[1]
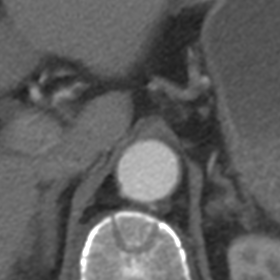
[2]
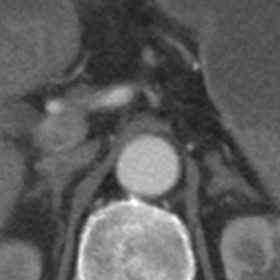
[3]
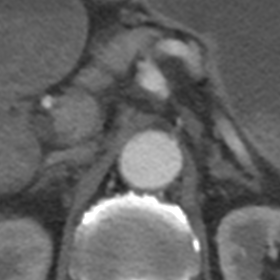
Consecutive axial CT angiogram images running from head to feet.
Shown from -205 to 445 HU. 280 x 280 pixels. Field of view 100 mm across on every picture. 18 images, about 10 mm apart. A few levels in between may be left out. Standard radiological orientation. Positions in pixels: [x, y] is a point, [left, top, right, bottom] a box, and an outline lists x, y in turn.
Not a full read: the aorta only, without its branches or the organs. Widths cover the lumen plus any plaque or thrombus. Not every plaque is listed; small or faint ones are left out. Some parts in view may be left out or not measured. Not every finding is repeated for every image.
Image 2. Aorta outline [143, 138, 162, 140, 176, 156, 176, 176, 172, 184, 159, 193, 132, 192, 118, 176, 122, 152]: not aneurysmal, dissected or narrowed, about 21 mm across.
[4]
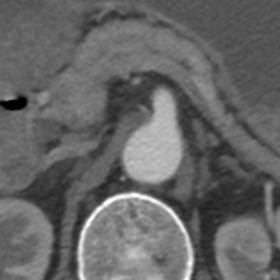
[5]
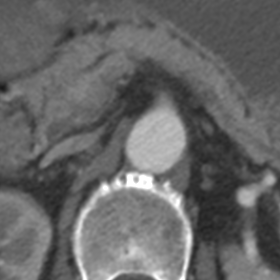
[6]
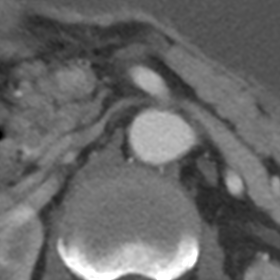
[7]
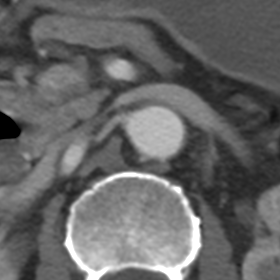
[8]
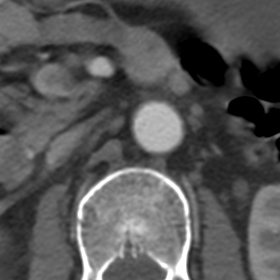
Image 5. Abdominal aorta outline [158, 108, 170, 108, 179, 119, 183, 129, 183, 148, 164, 171, 139, 169, 128, 156, 128, 140, 135, 126]: no aneurysm, dissection or stenosis, 24 x 19 mm.
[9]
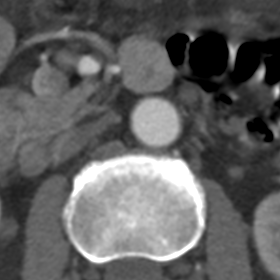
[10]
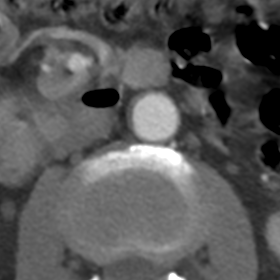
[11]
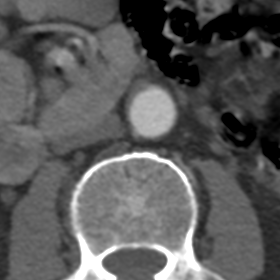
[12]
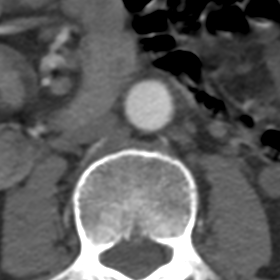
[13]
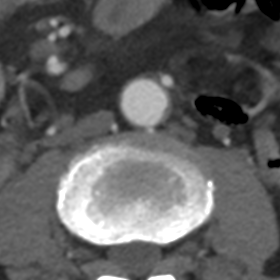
Image 11. Abdominal aorta outline [144, 87, 160, 89, 174, 109, 170, 126, 157, 135, 139, 133, 128, 114, 132, 95]: not aneurysmal, dissected or narrowed, measuring 18 by 16 mm.
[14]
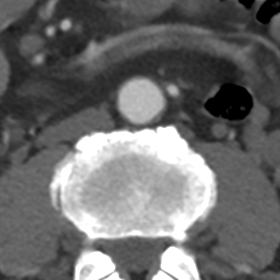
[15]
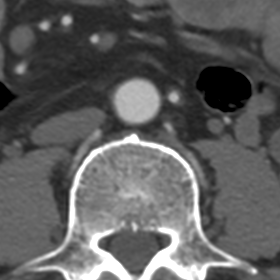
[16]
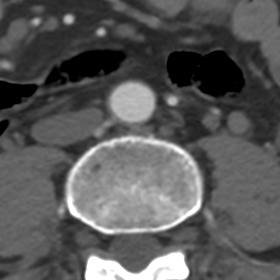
Image 15. Abdominal aorta outline [134, 80, 147, 82, 157, 94, 157, 109, 140, 122, 126, 120, 117, 109, 117, 91]: single lumen, without aneurysm or stenosis, 15 x 15 mm.
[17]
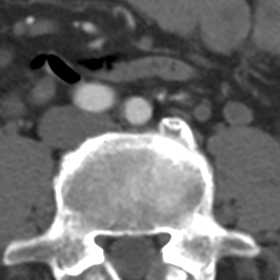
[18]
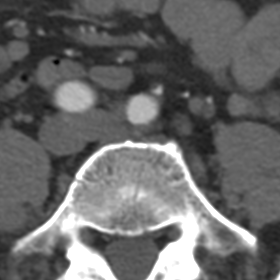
Image 18. Right iliac artery outline [68, 82, 76, 82, 91, 93, 91, 103, 85, 109, 68, 111, 57, 102, 58, 90]: no aneurysm, dissection or stenosis, about 10 mm wide, cut at a slant. Left iliac artery outline [135, 97, 147, 97, 155, 105, 155, 114, 147, 122, 132, 122, 128, 118, 128, 106]: no aneurysm, dissection or stenosis, short axis about 9 mm (oblique cut).
Summary:
No aneurysm, dissection or stenosis on these images.